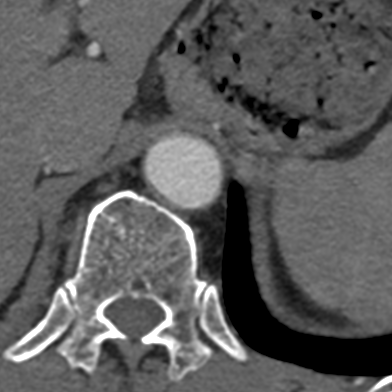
Transverse CT angiography image through the aorta.
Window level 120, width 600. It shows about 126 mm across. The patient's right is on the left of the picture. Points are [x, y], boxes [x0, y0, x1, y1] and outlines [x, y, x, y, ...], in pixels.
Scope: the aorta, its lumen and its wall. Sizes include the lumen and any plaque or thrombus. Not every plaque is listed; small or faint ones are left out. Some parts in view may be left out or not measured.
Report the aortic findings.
Aorta outline [169, 134, 199, 138, 216, 153, 220, 162, 220, 186, 208, 202, 194, 208, 178, 208, 168, 204, 154, 190, 146, 176, 146, 157, 148, 151]: single lumen, without aneurysm or stenosis, measuring 26 by 23 mm.